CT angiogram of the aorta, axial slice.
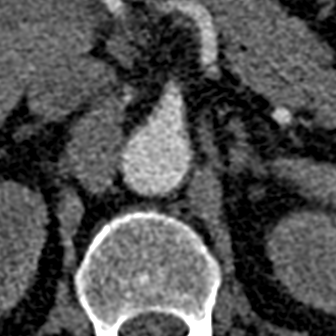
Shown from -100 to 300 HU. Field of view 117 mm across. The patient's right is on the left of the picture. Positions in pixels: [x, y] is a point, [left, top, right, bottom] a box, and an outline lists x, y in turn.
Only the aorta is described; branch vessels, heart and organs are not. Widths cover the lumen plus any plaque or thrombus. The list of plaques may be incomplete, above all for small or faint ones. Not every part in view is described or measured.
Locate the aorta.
[122, 123, 189, 193].
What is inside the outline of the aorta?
Lumen: about 170 HU.
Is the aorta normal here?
Not aneurysmal, dissected or narrowed.
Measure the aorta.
25 x 23 mm.